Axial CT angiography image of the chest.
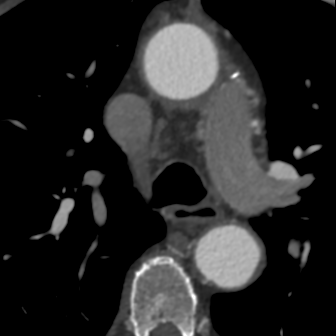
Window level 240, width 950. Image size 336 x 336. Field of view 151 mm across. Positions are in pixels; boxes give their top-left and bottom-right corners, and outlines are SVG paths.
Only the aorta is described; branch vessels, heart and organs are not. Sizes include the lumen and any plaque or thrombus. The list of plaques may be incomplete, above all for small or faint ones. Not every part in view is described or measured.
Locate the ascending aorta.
x1=135 y1=23 x2=217 y2=109.
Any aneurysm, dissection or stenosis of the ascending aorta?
Slightly wide (borderline), with no dissection or stenosis.
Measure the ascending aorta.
About 39 mm across.
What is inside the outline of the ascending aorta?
Lumen: outline M174 23L198 26L210 37L216 49L217 70L214 81L203 92L189 98H169L159 94L145 77L144 53L148 42L165 26Z. Non-calcified wall material: outline M154 28H158V31L147 42L143 53V71L147 83L159 95L169 99L193 98L214 85L213 92L203 104L192 109H174L163 104L140 81L135 70V50L141 38Z, on the right posterior side, about 60 HU.
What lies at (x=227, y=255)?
Lumen of the descending thoracic aorta.
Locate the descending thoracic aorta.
x1=195 y1=224 x2=265 y2=287.
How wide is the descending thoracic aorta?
About 30 mm across.
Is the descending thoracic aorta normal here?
Not aneurysmal, dissected or narrowed.
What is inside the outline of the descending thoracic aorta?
Lumen: near 420 HU. Non-calcified wall material: (x=258, y=269), on the left side, about 40 HU.